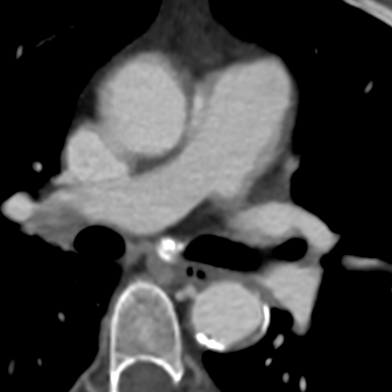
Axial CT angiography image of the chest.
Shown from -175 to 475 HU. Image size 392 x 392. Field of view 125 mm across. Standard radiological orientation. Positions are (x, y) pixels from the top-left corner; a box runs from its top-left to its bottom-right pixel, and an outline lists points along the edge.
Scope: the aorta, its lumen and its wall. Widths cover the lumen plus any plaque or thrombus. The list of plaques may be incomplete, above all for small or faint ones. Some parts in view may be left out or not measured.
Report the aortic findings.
Ascending aorta: (116, 59)-(184, 154)
- finding: no aneurysm, dissection or stenosis
- size: about 22 mm wide, cut at a slant
Descending thoracic aorta: (192, 281)-(266, 350)
- finding: single lumen, without aneurysm or stenosis
- size: 24 x 21 mm
- wall calcification: (211, 344), on the right posterior side